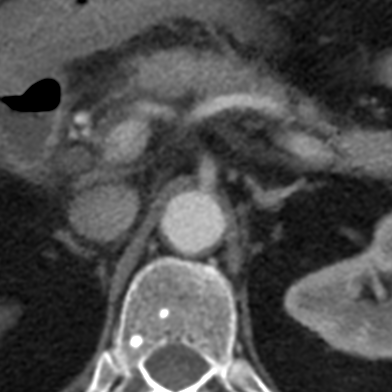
Axial CT angiogram image of the aorta.
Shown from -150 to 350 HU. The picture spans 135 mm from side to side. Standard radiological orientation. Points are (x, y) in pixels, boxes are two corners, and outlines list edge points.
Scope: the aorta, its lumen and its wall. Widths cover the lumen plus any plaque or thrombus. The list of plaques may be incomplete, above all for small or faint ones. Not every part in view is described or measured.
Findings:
Aorta (162, 193)-(224, 250): no aneurysm, dissection or stenosis, diameter about 20 mm. Lumen: about 210 HU.
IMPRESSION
No aneurysm, dissection or stenosis here.